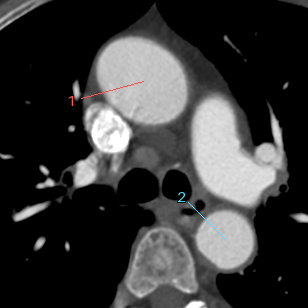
Transverse CT angiography image through the chest.
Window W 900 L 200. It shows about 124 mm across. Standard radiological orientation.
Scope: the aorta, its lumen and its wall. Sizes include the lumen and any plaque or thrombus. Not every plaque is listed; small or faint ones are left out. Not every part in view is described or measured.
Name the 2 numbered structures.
1. Lumen of the ascending aorta.
2. Lumen of the descending thoracic aorta.
No dissection or stenosis here.